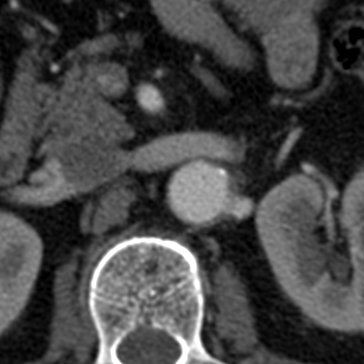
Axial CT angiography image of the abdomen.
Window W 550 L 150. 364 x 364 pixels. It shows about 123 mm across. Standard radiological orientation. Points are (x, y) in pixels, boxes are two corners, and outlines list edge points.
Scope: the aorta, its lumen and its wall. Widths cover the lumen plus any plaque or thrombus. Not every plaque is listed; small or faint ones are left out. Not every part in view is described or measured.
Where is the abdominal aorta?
(171, 163)-(228, 220).
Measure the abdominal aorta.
20 x 20 mm.
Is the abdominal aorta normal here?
No aneurysm, dissection or stenosis.
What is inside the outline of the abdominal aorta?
Patent lumen: about 220 HU. Calcified plaque: (222, 172), on the left anterior side.